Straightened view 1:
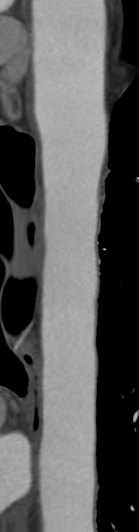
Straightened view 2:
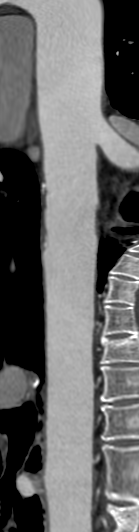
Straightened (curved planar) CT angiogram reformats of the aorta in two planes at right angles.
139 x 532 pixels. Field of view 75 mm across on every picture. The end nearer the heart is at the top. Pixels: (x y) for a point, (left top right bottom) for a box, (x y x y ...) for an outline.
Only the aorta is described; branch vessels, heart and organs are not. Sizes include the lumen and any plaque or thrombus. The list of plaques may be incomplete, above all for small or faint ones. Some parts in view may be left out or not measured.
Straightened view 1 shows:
Aorta from the ascending part to the descending thoracic part outline (34 0 102 0 103 4 102 107 105 130 96 188 93 238 96 283 92 339 92 531 46 531 42 502 41 451 45 423 42 325 47 200 43 142 35 104): slightly wide in the ascending part (borderline), with no dissection or stenosis, greatest width here about 36 mm.
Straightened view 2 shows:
Aorta from the ascending part to the descending thoracic part outline (27 0 97 0 99 4 99 107 104 124 94 147 90 531 50 531 45 483 49 393 44 257 47 204 41 190 46 178 45 152 39 119 38 23 26 7 17 4): single lumen, without dissection or stenosis; this cut does not show the true width, greatest width here about 34 mm.
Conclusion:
Borderline calibre of the ascending aorta.